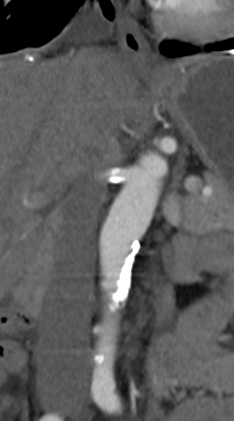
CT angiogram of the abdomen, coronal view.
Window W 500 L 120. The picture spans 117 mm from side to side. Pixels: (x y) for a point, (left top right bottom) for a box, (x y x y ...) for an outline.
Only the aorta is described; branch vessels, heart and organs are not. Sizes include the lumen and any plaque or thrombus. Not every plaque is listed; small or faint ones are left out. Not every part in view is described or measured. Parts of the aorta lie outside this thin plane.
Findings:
Abdominal aorta outline (147 153 159 156 164 172 153 214 138 241 123 300 115 311 111 372 94 372 93 358 100 328 104 327 108 317 109 302 101 284 104 276 101 274 100 235 111 205 124 187 122 181 127 168 138 165): not aneurysmal, dissected or narrowed, greatest width here about 20 mm. Wall calcification: (136 246).
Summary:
No aneurysm, dissection or stenosis here. Atherosclerosis, with aortic wall calcification.